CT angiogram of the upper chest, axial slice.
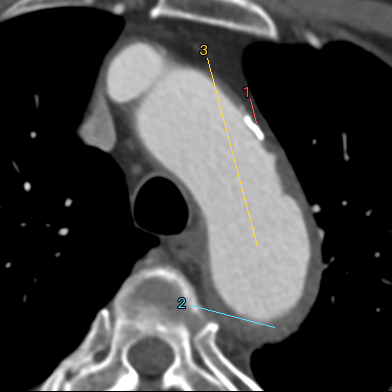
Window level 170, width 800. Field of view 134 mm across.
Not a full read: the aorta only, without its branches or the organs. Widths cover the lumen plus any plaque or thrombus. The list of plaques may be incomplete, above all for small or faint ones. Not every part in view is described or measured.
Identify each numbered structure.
1. Wall calcification in the aortic arch.
2. Non-calcified plaque or thrombus in the aortic arch.
3. Patent lumen of the aortic arch.
Mild dilatation of the aortic arch. Atherosclerosis, with calcified plaque and non-calcified plaque or thrombus.